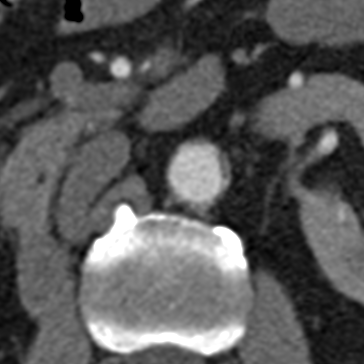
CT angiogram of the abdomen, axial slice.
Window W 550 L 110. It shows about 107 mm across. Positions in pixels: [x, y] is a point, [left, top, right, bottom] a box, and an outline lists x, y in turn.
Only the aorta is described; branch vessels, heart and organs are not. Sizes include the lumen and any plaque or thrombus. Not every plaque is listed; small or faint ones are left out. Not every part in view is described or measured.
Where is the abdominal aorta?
[171, 141, 225, 201].
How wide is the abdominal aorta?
18 x 16 mm.
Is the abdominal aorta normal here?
No aneurysm, dissection or stenosis.
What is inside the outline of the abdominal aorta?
Contrast-filled lumen: near 240 HU.